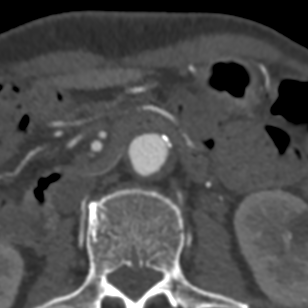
CT angiogram of the abdomen, axial slice.
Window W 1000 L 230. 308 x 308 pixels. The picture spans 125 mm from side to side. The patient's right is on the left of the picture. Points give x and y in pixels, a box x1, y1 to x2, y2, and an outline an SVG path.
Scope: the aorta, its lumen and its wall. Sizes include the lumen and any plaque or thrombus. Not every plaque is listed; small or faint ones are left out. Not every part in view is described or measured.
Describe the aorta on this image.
[{"segment": "abdominal aorta", "location": "outline M143 134H166L171 139L172 164L160 176H144L134 169L130 159V144Z", "finding": "single lumen, without aneurysm or stenosis", "size": "diameter about 18 mm", "patent lumen": "outline M143 134L159 135L167 147L166 157L159 169L149 174L137 172L130 159V144Z, about 440 HU", "non-calcified plaque or thrombus": "(x=166, y=165), on the left posterior side", "wall calcification": "(x=165, y=138), on the left anterior side"}]